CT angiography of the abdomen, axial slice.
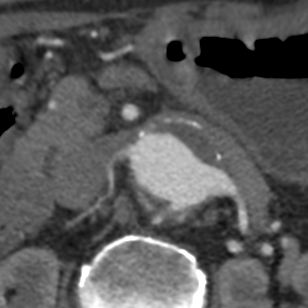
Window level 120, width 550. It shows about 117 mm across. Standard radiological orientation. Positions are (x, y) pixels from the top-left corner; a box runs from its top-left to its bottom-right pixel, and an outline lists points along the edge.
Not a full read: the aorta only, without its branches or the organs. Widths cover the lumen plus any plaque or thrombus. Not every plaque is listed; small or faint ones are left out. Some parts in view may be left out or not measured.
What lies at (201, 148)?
Non-calcified plaque or thrombus in the abdominal aorta.
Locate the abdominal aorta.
(131, 122)-(220, 213).
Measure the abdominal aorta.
Diameter about 35 mm.
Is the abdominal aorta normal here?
Aneurysmal dilatation.
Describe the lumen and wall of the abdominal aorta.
Patent lumen: outline (166, 134) (181, 142) (202, 163) (220, 170) (220, 179) (213, 194) (179, 210) (174, 210) (168, 199) (156, 196) (148, 187) (138, 183) (131, 167) (134, 146) (146, 147) (151, 137). Non-calcified plaque or thrombus: outline (139, 185) (148, 188) (156, 197) (168, 200) (173, 212) (166, 213) (150, 206) (140, 194), on the right posterior side; outline (167, 122) (186, 124) (187, 136) (205, 136) (211, 145) (216, 165) (209, 166) (195, 157) (171, 135) (170, 128) (157, 129) (160, 124), on the left anterior side.